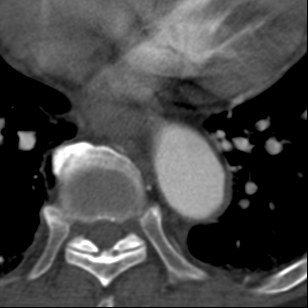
Axial CT angiography image of the chest.
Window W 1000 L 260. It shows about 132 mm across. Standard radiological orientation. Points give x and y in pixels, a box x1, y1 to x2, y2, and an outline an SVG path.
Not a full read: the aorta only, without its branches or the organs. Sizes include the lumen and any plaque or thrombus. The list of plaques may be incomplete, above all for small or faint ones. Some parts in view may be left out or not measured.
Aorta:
Descending thoracic aorta x1=155 y1=127 x2=223 y2=216: not aneurysmal, dissected or narrowed, short axis about 27 mm (oblique cut).
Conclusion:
No aneurysm, dissection or stenosis here.